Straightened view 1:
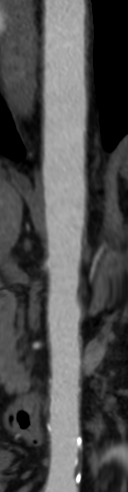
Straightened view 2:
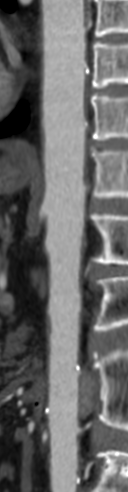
Straightened (curved planar) CT angiogram reformats of the aorta in two planes at right angles.
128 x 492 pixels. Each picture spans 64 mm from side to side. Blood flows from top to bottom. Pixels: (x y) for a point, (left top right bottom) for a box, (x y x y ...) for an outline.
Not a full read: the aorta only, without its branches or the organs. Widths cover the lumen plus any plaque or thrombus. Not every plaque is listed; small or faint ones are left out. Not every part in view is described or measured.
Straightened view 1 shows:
Aorta from the descending thoracic part to the abdominal part outline (41 0 87 0 88 5 88 218 79 294 84 310 81 322 81 491 40 491 47 471 48 442 44 419 49 373 48 347 44 344 47 278 39 174): not aneurysmal, dissected or narrowed, greatest width here about 24 mm. Wall calcification: (79 477).
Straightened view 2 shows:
Aorta from the descending thoracic part to the abdominal part outline (39 0 86 0 89 28 86 92 88 193 81 272 84 312 79 364 82 368 80 421 83 425 79 470 83 480 78 491 49 491 47 478 47 434 43 412 47 366 47 260 42 248 44 227 38 217 43 183): no aneurysm, dissection or stenosis, greatest width here about 24 mm.
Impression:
No aneurysm, dissection or stenosis here. Atherosclerosis, with calcified plaque.